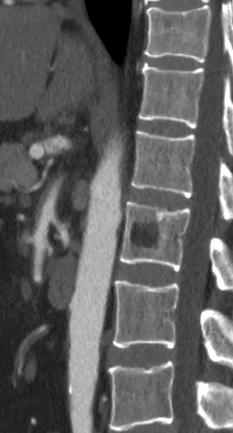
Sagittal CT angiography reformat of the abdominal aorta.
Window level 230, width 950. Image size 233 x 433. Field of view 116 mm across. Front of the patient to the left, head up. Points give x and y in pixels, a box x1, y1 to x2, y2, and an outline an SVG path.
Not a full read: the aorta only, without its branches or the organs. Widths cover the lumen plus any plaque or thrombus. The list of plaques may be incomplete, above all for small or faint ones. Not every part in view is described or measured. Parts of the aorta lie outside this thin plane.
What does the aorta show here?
Abdominal aorta outline M112 148L123 151L121 170L125 172L123 180L126 184L119 188L120 217L115 230L114 258L99 336L98 378L88 415L71 410L68 394L71 323L68 308L76 289L88 223L89 187L106 152Z: single lumen, without aneurysm or stenosis, greatest width here about 17 mm. Non-calcified wall material: (x=121, y=179). Calcified plaque: (x=70, y=390).